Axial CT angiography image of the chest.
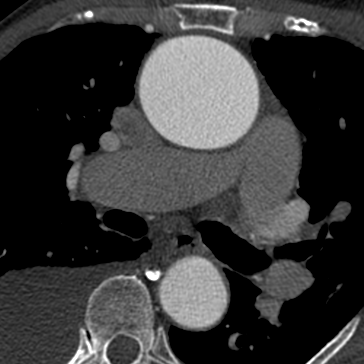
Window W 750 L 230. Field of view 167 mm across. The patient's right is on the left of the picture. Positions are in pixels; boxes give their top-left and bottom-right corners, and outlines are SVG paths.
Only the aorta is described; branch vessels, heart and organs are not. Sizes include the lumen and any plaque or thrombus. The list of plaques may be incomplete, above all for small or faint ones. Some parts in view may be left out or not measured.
Aorta:
Ascending aorta outline M186 35L209 36L226 42L248 61L257 79V114L248 130L239 139L225 146L191 148L172 142L150 123L141 104L140 77L148 57L164 41Z: aneurysmal, 57 x 52 mm. Contrast-filled lumen: near 390 HU.
Descending aorta outline M191 255L210 261L222 277L226 289L225 309L222 315L207 327L192 328L179 324L160 303L159 286L164 273L178 259Z: mildly dilated, diameter about 32 mm. Contrast-filled lumen: about 350 HU.
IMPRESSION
Aneurysm of the ascending aorta. Mild dilatation of the descending aorta.